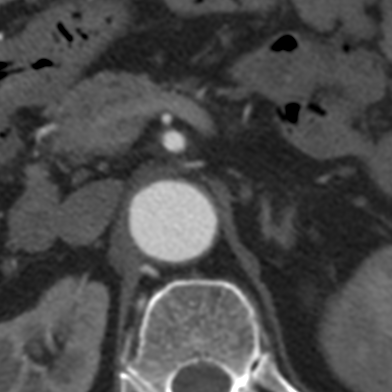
CT angiogram of the aorta, axial slice.
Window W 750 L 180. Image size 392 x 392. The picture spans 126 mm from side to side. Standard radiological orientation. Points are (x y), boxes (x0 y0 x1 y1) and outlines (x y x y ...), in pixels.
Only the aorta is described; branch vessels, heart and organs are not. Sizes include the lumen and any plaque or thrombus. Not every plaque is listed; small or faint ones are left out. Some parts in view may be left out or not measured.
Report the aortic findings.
Aorta: (127 180 216 263)
- finding: no aneurysm, dissection or stenosis
- size: diameter about 28 mm